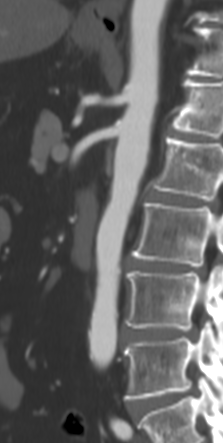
CT angiogram of the abdomen, sagittal view.
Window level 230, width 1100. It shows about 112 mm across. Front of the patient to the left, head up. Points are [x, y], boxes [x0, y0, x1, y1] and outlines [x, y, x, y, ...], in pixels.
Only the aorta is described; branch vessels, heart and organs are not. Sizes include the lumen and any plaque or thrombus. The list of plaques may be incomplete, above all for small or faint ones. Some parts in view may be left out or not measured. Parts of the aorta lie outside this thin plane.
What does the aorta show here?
Aorta from the descending thoracic part to the abdominal part outline [133, 0, 168, 0, 159, 24, 158, 102, 151, 124, 147, 164, 138, 183, 120, 254, 116, 347, 109, 363, 99, 367, 88, 354, 88, 331, 98, 275, 93, 249, 96, 241, 93, 239, 103, 206, 110, 200, 116, 134, 126, 109, 124, 99, 130, 75]: not aneurysmal, dissected or narrowed, greatest width here about 17 mm.